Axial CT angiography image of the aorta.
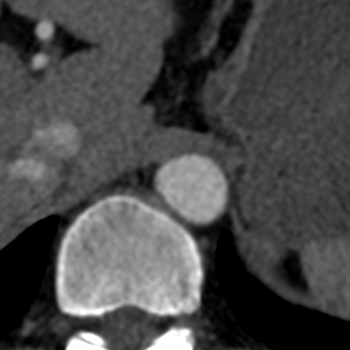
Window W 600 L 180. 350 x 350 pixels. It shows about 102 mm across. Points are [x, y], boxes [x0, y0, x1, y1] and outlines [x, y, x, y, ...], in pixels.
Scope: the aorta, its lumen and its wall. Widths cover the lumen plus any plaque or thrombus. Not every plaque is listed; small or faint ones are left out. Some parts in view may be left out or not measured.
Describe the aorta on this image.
Aorta: [159, 157, 225, 220]
- finding: no aneurysm, dissection or stenosis
- size: measuring 21 by 17 mm
- patent lumen: about 250 HU